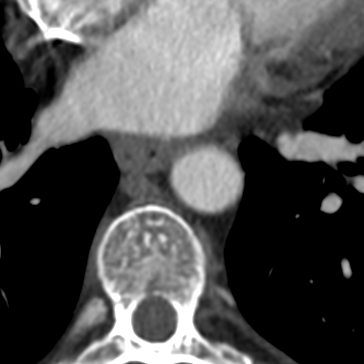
Transverse CT angiogram image through the chest.
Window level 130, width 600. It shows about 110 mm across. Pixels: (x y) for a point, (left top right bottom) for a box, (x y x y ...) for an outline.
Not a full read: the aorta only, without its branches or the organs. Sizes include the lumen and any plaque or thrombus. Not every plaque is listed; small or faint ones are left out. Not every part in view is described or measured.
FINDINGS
Descending thoracic aorta (175 151 237 208): unremarkable, measuring 19 by 17 mm.
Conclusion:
Normal aorta here.